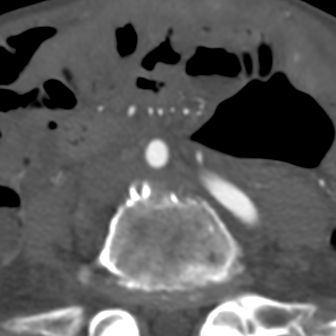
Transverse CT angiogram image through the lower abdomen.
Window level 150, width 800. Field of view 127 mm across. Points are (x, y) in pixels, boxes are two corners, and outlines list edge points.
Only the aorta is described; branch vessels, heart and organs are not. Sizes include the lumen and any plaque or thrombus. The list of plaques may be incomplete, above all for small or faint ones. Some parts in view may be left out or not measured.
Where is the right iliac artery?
Outline (154, 142) (161, 142) (165, 146) (165, 160) (161, 164) (152, 164) (148, 160) (148, 148).
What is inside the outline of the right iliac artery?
Lumen: about 480 HU.
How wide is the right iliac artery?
About 7 mm wide, cut at a slant.
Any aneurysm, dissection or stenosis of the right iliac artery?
Not aneurysmal, dissected or narrowed.